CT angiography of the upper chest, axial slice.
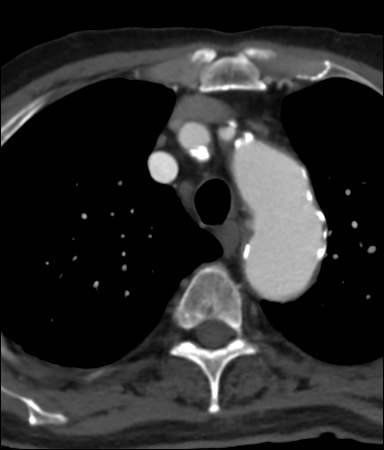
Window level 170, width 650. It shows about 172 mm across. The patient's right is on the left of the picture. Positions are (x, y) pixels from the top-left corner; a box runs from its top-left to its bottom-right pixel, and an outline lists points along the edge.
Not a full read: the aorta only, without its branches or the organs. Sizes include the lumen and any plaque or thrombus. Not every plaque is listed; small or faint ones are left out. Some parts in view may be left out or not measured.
FINDINGS
Aortic arch (236, 143)-(326, 297): not aneurysmal, dissected or narrowed, cut lengthwise, about 32 mm wide. Lumen: about 300 HU. Calcified plaque: (246, 251); (309, 196); (321, 252).
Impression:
No aneurysm, dissection or stenosis here. Calcified plaque.